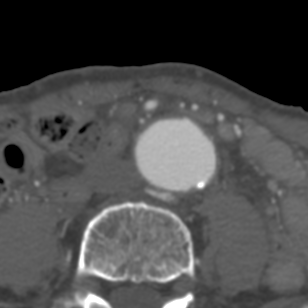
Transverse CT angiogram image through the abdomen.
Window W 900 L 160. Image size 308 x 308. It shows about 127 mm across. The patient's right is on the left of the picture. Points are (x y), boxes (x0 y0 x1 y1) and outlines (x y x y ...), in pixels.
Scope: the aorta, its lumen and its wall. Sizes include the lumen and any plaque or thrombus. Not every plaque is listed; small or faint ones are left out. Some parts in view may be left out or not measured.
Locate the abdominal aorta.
(135 118 215 190).
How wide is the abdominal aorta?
Measuring 35 by 30 mm.
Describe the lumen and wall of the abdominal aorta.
Lumen: about 350 HU. Wall calcification: (200 184), along the left posterior wall.
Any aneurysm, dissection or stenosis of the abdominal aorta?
Aneurysm.